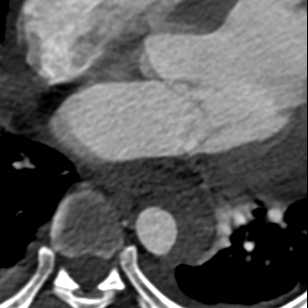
Transverse CT angiogram image through the chest.
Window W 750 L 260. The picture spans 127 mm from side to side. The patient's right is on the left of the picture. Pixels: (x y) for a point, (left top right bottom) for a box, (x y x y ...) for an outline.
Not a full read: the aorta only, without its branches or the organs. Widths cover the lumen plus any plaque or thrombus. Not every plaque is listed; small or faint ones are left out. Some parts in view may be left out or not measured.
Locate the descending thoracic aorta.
(136 186 213 258).
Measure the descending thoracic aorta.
About 31 mm across.
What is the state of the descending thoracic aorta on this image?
Dissection.
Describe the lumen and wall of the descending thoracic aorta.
True lumen: (157 229), on the right side, near 360 HU. Non-calcified plaque or thrombus: (193 217), on the left side, near 50 HU.